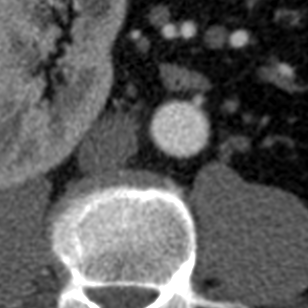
CT angiography of the abdomen, axial slice.
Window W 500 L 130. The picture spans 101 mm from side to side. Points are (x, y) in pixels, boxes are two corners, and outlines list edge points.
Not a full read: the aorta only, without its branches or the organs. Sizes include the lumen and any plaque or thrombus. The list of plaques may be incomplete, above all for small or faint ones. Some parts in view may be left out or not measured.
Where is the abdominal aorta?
(153, 104)-(205, 154).
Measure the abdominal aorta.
Measuring 18 by 17 mm.
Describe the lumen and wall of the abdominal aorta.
Patent lumen: about 230 HU.
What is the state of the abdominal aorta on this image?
No aneurysm, dissection or stenosis.